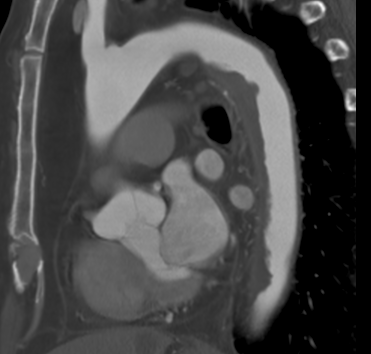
CT angiogram, oblique sagittal view along the aortic arch.
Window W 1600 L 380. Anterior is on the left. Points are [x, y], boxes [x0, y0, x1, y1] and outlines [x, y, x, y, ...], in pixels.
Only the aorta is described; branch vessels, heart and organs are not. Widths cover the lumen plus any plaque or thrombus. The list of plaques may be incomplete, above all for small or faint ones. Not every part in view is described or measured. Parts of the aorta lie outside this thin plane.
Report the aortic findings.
Aorta from the ascending part to the arch outline [191, 23, 204, 26, 202, 56, 188, 50, 175, 53, 152, 77, 110, 134, 104, 136, 101, 141, 96, 141, 88, 127, 87, 65, 83, 53, 95, 47, 122, 47, 143, 33, 165, 31, 176, 25]: single lumen, without aneurysm or stenosis.
Aorta from the arch to the descending thoracic part outline [205, 26, 255, 47, 277, 69, 275, 78, 288, 103, 295, 233, 285, 283, 268, 316, 254, 315, 250, 276, 250, 271, 258, 269, 259, 237, 254, 145, 248, 143, 235, 95, 208, 73, 211, 69, 203, 58]: non-enhancing wall thickening beside a narrowed lumen. Contrast-filled lumen: outline [206, 26, 229, 33, 255, 47, 270, 67, 288, 103, 295, 176, 295, 233, 281, 291, 266, 310, 256, 309, 257, 298, 272, 282, 268, 260, 271, 251, 266, 245, 271, 193, 257, 105, 260, 88, 236, 70, 205, 61], near 620 HU. Wall thickening: outline [208, 63, 236, 71, 259, 88, 256, 105, 270, 193, 265, 245, 270, 251, 267, 260, 271, 282, 256, 299, 253, 298, 250, 276, 251, 271, 258, 269, 256, 243, 259, 237, 259, 189, 254, 173, 254, 145, 249, 143, 235, 95, 214, 78, 206, 66], near 60 HU.